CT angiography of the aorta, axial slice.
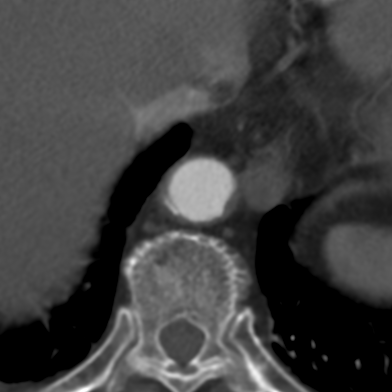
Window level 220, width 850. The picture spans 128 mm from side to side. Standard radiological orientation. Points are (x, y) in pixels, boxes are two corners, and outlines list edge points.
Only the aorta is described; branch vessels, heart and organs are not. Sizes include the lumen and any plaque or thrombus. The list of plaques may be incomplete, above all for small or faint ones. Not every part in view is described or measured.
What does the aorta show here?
Aorta (157, 157)-(240, 224): no aneurysm, dissection or stenosis, about 22 mm wide, cut at a slant. Contrast-filled lumen: (199, 189). Non-calcified wall material: outline (166, 171) (170, 172) (166, 188) (168, 206) (183, 218) (182, 222) (171, 220) (157, 200) (157, 186), on the right side; (232, 204), on the left side.